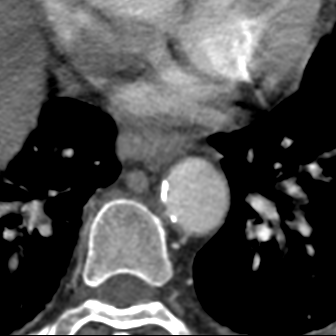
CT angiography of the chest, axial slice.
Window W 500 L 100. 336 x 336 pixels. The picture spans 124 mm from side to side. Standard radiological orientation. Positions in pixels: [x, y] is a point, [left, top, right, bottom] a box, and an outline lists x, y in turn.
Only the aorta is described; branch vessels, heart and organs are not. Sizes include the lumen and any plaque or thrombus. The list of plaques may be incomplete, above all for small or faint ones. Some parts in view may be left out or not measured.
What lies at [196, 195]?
Contrast-filled lumen of the descending thoracic aorta.
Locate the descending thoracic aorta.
Outline [185, 159, 205, 161, 224, 183, 226, 207, 218, 222, 205, 231, 185, 231, 174, 224, 159, 201, 159, 182].
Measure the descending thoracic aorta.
Diameter about 26 mm.
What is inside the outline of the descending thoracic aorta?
Contrast-filled lumen: about 190 HU. Calcified plaque: [164, 188], on the right side; [173, 218], on the right posterior side.
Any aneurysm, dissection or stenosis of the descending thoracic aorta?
Not aneurysmal, dissected or narrowed.